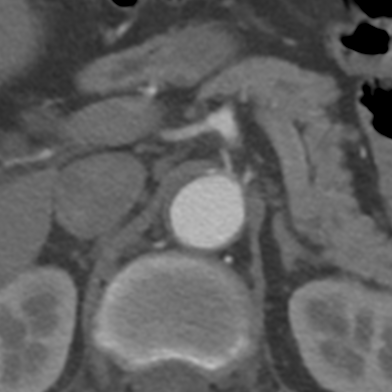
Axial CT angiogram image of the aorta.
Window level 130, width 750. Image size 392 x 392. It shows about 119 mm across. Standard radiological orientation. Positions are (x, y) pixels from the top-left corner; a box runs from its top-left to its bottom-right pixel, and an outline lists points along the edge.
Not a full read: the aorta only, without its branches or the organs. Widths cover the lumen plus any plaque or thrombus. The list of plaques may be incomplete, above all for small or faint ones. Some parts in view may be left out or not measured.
Findings:
Aorta (171, 173)-(243, 249): no aneurysm, dissection or stenosis, diameter about 23 mm.
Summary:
No aneurysm, dissection or stenosis here.